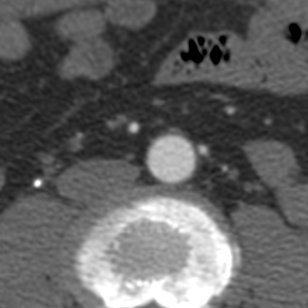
Axial CT angiogram image of the abdomen.
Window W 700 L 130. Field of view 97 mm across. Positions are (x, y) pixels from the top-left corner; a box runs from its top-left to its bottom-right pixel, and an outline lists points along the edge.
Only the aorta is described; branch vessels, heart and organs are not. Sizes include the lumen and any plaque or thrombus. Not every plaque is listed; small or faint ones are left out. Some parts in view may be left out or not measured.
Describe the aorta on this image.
Abdominal aorta: (150, 137)-(194, 181)
- finding: single lumen, without aneurysm or stenosis
- size: 15 x 14 mm
- lumen: about 290 HU